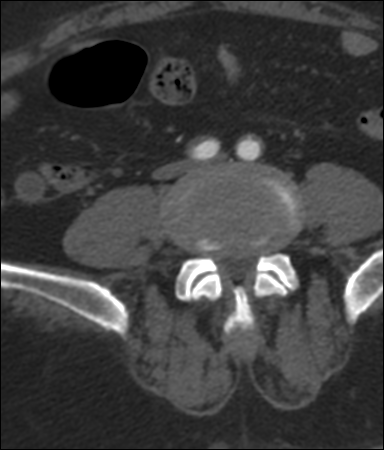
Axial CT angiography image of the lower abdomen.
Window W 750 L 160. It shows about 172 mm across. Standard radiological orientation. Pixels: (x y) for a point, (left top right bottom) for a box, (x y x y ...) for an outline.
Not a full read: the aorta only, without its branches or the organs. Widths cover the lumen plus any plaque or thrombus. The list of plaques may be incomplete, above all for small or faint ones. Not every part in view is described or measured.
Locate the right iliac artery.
(211 144).
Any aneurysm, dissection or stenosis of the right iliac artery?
No dissection or stenosis seen.
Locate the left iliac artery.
Outline (243 135 252 135 258 141 258 151 254 158 243 158 237 150 237 141).
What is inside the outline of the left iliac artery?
Lumen: (248 150), near 320 HU.
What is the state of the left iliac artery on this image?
No aneurysm, dissection or stenosis.
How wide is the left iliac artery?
About 10 mm wide, cut at a slant.